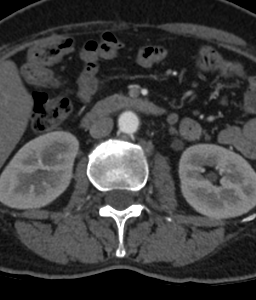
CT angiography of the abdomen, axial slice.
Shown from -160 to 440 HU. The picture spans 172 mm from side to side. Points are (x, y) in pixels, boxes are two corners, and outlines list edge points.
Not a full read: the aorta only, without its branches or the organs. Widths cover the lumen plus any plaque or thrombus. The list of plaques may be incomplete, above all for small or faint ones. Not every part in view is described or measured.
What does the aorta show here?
Abdominal aorta outline (126, 111) (130, 111) (137, 118) (137, 127) (132, 133) (127, 133) (119, 129) (119, 118): normal, 16 x 13 mm. Lumen: about 300 HU.